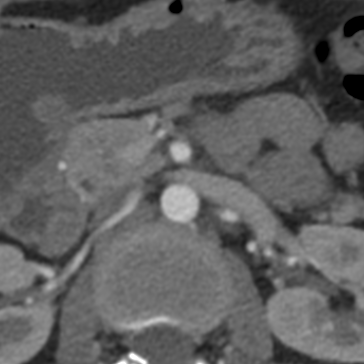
CT angiogram of the abdomen, axial slice.
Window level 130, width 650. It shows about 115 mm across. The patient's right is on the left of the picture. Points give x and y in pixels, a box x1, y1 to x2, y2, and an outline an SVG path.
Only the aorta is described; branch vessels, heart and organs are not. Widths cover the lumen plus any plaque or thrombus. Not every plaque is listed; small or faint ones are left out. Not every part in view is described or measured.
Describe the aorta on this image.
Abdominal aorta x1=163 y1=187 x2=196 y2=220: unremarkable, measuring 11 by 11 mm. Patent lumen: about 280 HU.